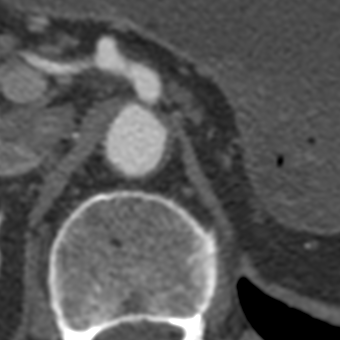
Axial CT angiography image of the aorta.
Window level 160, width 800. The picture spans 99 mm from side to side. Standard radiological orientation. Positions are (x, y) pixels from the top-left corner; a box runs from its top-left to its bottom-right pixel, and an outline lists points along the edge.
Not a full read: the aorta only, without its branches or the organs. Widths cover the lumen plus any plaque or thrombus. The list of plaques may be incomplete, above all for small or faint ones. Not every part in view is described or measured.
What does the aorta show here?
Aorta: outline (132, 110) (149, 110) (165, 129) (161, 156) (144, 173) (125, 173) (106, 154) (106, 134) (113, 120) (121, 112)
- finding: single lumen, without aneurysm or stenosis
- size: measuring 19 by 17 mm
- patent lumen: near 330 HU